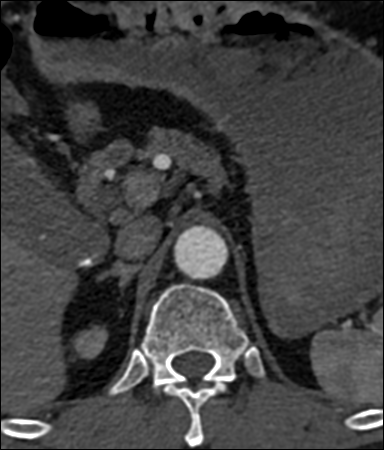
CT angiography of the aorta, axial slice.
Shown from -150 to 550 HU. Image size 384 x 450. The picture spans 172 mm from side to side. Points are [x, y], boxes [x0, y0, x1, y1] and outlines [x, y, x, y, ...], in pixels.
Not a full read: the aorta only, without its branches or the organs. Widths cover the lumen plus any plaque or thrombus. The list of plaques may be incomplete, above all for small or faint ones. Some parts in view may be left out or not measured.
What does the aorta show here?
Aorta [176, 227, 225, 276]: not aneurysmal, dissected or narrowed, diameter about 23 mm.